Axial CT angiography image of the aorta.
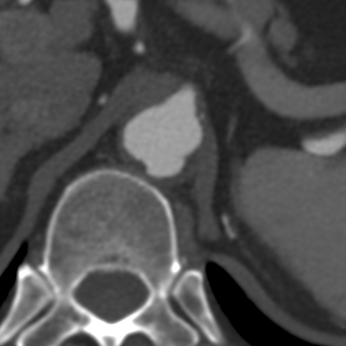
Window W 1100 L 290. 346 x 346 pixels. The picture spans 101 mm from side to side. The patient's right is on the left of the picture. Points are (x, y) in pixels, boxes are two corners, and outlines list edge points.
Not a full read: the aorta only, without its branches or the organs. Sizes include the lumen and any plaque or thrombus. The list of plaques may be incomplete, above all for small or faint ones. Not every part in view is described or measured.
Aorta:
Aorta outline (163, 101) (189, 103) (201, 126) (197, 163) (184, 176) (173, 180) (148, 176) (129, 159) (124, 148) (124, 127) (141, 110): single lumen, without aneurysm or stenosis, about 23 mm across. Non-calcified plaque or thrombus: (192, 160), on the left posterior side, about 10 HU.
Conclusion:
No aneurysm, dissection or stenosis here. Atherosclerosis, with non-calcified plaque or thrombus.